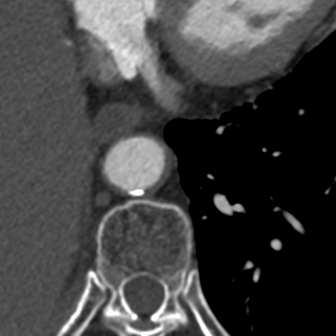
CT angiography of the aorta, axial slice.
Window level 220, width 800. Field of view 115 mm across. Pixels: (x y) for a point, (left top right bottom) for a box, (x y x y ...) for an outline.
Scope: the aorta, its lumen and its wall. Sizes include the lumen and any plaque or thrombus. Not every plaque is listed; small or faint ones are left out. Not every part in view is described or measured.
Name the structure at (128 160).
Patent lumen of the aorta.
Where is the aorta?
(106 135 173 195).
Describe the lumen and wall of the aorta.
Patent lumen: outline (139 138 149 139 161 150 161 168 154 168 158 178 149 185 141 183 137 189 124 189 110 179 106 163 110 153 122 141). Non-calcified wall material: (167 158), on the left side, about 60 HU. Calcified plaque: (138 192), along the posterior wall.
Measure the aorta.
Measuring 24 by 20 mm.
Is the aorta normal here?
Single lumen, without aneurysm or stenosis.